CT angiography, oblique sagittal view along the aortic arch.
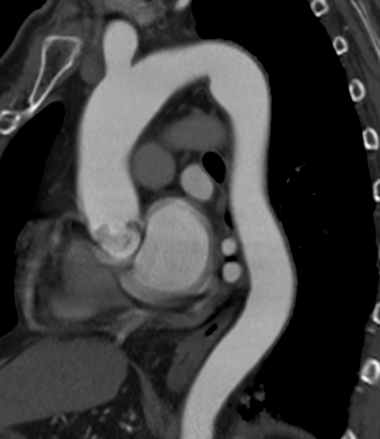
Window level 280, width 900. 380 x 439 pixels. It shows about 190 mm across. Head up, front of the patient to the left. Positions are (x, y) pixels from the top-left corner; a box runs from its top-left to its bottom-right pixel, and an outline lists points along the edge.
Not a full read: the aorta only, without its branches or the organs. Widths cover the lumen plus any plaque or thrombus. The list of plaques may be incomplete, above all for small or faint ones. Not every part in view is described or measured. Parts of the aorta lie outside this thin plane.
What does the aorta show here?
Aorta from the ascending part to the diaphragm: (78, 44)-(291, 438)
- finding: single lumen, without aneurysm or stenosis
- size: greatest width here about 31 mm